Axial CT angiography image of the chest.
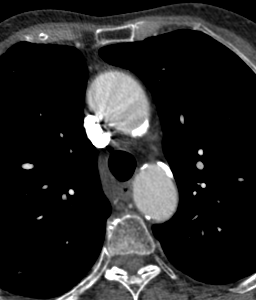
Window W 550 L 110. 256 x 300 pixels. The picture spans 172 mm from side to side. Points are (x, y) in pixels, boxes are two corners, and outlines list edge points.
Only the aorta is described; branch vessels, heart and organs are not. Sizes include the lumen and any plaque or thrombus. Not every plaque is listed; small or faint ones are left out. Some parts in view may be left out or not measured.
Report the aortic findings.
Ascending aorta outline (105, 72) (119, 72) (127, 75) (142, 90) (147, 103) (147, 117) (149, 120) (149, 128) (143, 134) (132, 135) (125, 133) (120, 129) (110, 126) (103, 120) (98, 120) (93, 115) (88, 102) (88, 91) (94, 80): slightly wide (borderline), with no dissection or stenosis, short axis about 35 mm (oblique cut). Wall calcification: (143, 128), on the left posterior side.
Descending thoracic aorta outline (154, 161) (160, 161) (169, 168) (172, 174) (173, 187) (177, 195) (174, 209) (166, 218) (158, 222) (152, 222) (142, 215) (140, 209) (134, 202) (133, 195) (133, 182) (139, 172) (139, 167) (144, 163): single lumen, without aneurysm or stenosis, about 29 mm wide, cut at a slant. Wall calcification: (144, 166), along the right anterior wall; (148, 217), along the posterior wall; (169, 173), on the anterior side.